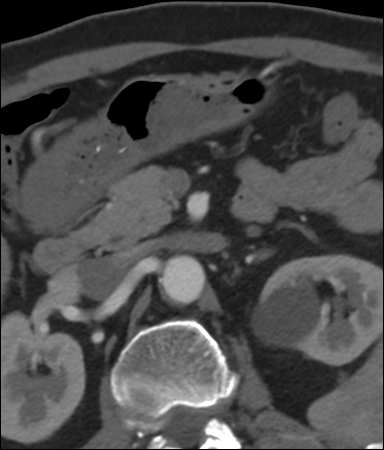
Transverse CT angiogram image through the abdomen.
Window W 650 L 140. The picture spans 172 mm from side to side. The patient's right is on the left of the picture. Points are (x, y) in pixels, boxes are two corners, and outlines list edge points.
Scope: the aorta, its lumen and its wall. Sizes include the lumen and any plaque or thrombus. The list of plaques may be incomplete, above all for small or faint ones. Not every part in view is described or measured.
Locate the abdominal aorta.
(158, 257)-(203, 305).
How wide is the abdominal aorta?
23 x 20 mm.
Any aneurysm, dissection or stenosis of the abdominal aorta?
No aneurysm, dissection or stenosis.
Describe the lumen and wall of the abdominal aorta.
Lumen: near 240 HU. Non-calcified wall material: (166, 297), along the right posterior wall, about 50 HU.